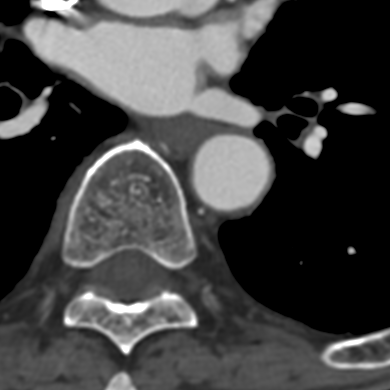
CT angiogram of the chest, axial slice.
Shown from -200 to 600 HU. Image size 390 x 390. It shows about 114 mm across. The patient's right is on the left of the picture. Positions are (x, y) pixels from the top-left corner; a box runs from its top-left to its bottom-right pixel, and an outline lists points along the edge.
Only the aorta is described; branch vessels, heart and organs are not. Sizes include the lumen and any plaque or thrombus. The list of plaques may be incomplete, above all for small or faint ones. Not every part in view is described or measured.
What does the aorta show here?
Descending thoracic aorta (189, 135)-(268, 215): no aneurysm, dissection or stenosis, 24 x 23 mm. Lumen: outline (217, 138) (254, 142) (266, 161) (266, 180) (259, 192) (250, 201) (231, 208) (205, 201) (196, 185) (200, 152), about 380 HU. Non-calcified plaque or thrombus: (242, 208), on the left posterior side.